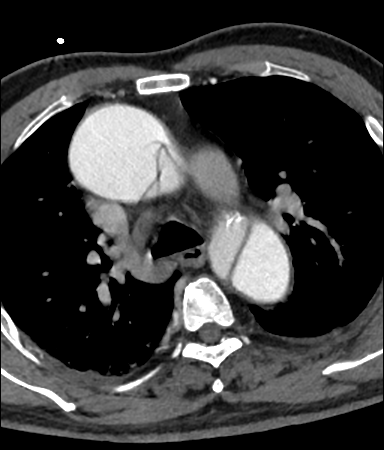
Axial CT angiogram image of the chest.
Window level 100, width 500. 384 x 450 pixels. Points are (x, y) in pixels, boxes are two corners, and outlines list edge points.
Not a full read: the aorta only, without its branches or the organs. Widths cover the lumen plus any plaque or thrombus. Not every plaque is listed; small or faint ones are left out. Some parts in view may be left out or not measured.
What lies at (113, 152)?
False lumen of the ascending aorta.
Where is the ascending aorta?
Outline (105, 104) (122, 104) (138, 108) (152, 114) (162, 123) (179, 155) (188, 165) (188, 170) (177, 188) (137, 201) (109, 201) (82, 186) (75, 179) (69, 165) (69, 147) (72, 137) (81, 120) (93, 108) (102, 107).
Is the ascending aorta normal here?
Dissection, with two lumens.
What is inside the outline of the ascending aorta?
True lumen: (170, 178), on the left posterior side, near 240 HU. False lumen: (113, 152), near 290 HU.
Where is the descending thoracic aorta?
Outline (224, 210) (226, 212) (230, 210) (238, 212) (249, 219) (254, 218) (262, 221) (281, 240) (291, 271) (290, 285) (283, 300) (273, 305) (256, 303) (249, 296) (237, 290) (228, 279) (221, 278) (213, 270) (207, 243) (212, 237) (219, 216).
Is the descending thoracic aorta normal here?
Dissected, with a true and a false lumen.
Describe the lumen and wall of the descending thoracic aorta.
True lumen: outline (224, 210) (228, 213) (225, 217) (229, 224) (232, 220) (230, 217) (237, 212) (245, 216) (248, 222) (239, 239) (225, 256) (227, 277) (221, 278) (212, 268) (207, 246) (212, 240) (215, 226) (222, 219) (220, 216), on the right anterior side, about 220 HU. False lumen: outline (254, 219) (262, 221) (278, 236) (287, 254) (287, 288) (281, 299) (272, 302) (260, 302) (252, 299) (233, 286) (230, 277) (231, 272) (237, 263) (237, 257) (242, 252) (245, 241) (240, 245) (230, 267) (227, 266) (227, 255) (243, 233) (246, 237) (251, 232) (251, 222), along the left posterior wall, near 290 HU.